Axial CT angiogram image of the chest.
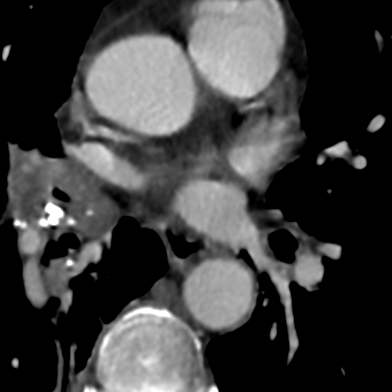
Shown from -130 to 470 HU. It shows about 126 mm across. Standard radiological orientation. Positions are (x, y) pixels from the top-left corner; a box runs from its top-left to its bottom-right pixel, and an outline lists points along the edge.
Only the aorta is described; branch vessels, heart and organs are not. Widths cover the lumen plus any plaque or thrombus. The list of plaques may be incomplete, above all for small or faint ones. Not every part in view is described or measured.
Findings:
Proximal ascending aorta outline (135, 35) (168, 37) (190, 61) (190, 78) (196, 90) (194, 109) (190, 120) (168, 135) (142, 135) (122, 126) (102, 116) (87, 97) (87, 69) (93, 59) (112, 44): single lumen, without aneurysm or stenosis, diameter about 34 mm. Patent lumen: near 300 HU.
Descending aorta outline (212, 261) (236, 263) (255, 284) (255, 305) (249, 317) (237, 327) (213, 327) (204, 322) (187, 299) (189, 278) (204, 263): single lumen, without aneurysm or stenosis, 23 x 21 mm.
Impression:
No aneurysm, dissection or stenosis here.